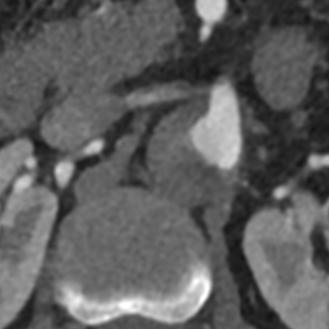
Transverse CT angiogram image through the abdomen.
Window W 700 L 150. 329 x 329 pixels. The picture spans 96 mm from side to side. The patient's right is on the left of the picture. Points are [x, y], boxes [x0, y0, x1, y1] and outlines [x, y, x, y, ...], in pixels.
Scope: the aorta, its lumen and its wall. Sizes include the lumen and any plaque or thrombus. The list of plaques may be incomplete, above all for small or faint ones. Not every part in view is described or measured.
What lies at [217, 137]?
True lumen of the abdominal aorta.
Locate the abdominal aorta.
Outline [204, 107, 218, 107, 239, 122, 239, 165, 230, 184, 217, 194, 183, 198, 164, 189, 155, 177, 150, 165, 150, 142, 159, 124, 171, 114].
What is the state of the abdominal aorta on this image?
Dissected, with a true and a false lumen.
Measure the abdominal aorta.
About 27 mm across.
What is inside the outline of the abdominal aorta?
True lumen: outline [210, 107, 222, 109, 239, 122, 239, 154, 229, 168, 210, 161, 192, 141, 192, 128, 208, 115], along the left anterior wall, near 310 HU. False lumen: [181, 166], on the right posterior side, about 60 HU.